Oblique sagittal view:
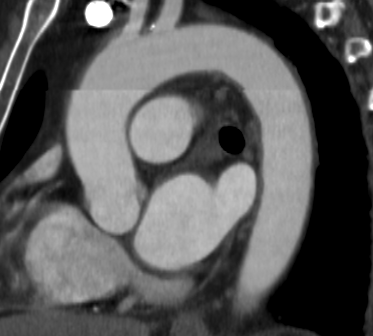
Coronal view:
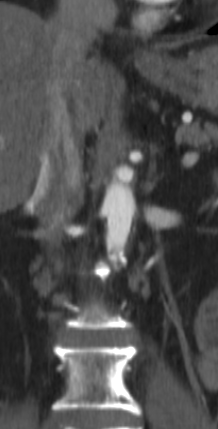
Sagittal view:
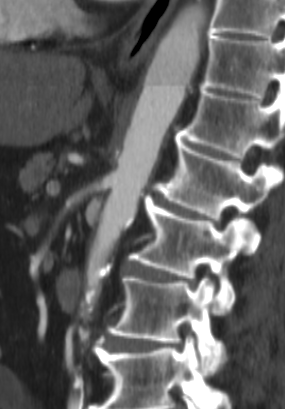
Oblique sagittal, coronal and sagittal CT reformats along the aorta.
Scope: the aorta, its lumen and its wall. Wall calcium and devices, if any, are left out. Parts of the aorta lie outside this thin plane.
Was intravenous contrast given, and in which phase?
This is an arterial-phase CT angiogram. The aortic blood measures about 400 HU.
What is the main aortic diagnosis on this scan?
No aneurysm or dissection; normal aorta or age-related change in a patient over 70.